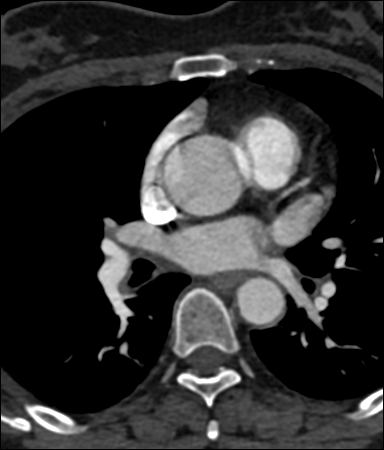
Axial CT angiography image of the chest.
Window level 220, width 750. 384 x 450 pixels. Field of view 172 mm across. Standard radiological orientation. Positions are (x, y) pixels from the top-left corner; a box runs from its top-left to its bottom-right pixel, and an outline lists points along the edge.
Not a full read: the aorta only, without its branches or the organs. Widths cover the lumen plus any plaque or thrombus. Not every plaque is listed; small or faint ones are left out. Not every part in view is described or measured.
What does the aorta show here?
Descending thoracic aorta (239, 279)-(282, 323): unremarkable, about 20 mm across. Lumen: near 340 HU.